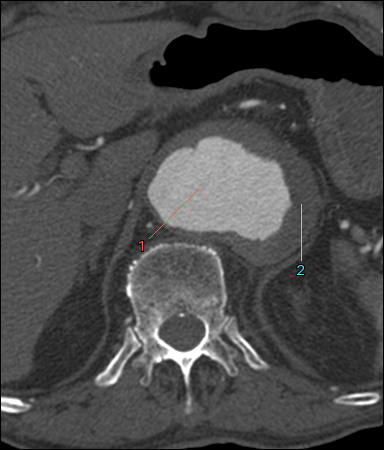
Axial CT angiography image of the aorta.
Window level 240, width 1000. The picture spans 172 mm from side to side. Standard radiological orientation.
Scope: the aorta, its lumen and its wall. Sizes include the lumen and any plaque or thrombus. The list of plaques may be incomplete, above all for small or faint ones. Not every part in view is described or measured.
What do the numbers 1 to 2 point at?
1. Patent lumen of the aorta.
2. Non-calcified plaque or thrombus in the aorta.
Aneurysm of the aorta. Non-calcified plaque or thrombus.